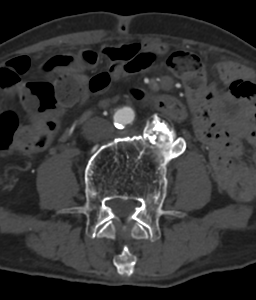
Transverse CT angiography image through the abdomen.
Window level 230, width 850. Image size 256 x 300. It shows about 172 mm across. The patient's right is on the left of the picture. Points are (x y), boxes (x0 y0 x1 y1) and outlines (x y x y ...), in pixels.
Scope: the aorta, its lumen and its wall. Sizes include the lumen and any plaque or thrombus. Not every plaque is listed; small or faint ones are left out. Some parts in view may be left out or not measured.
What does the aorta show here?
Abdominal aorta (115 110 132 129): not aneurysmal, dissected or narrowed, about 12 mm wide, cut at a slant. Wall calcification: (118 126), on the right posterior side.